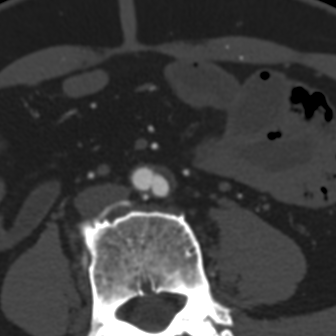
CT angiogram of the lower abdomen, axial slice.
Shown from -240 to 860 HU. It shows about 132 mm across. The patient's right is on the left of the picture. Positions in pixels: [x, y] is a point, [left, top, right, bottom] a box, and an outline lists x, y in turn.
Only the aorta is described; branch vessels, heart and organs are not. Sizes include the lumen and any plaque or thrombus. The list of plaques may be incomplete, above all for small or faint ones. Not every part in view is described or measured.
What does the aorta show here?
Left iliac artery [159, 182]: no dissection or stenosis seen.